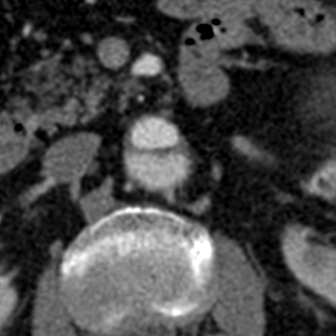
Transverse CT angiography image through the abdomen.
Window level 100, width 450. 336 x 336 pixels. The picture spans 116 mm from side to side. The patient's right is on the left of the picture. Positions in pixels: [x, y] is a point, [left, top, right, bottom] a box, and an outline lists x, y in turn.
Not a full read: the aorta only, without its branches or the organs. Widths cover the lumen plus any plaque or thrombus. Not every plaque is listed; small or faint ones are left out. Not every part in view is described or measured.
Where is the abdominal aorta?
[127, 120, 189, 188].
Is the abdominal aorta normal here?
Dissected, with a true and a false lumen.
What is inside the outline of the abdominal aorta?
True lumen: outline [144, 120, 162, 120, 172, 126, 176, 142, 172, 146, 154, 148, 135, 146, 132, 130], on the anterior side, near 210 HU. False lumen: [158, 171], on the posterior side, about 170 HU. Non-calcified wall material: [132, 150], on the right side; outline [179, 139, 188, 146, 188, 157, 148, 154, 149, 149, 172, 147], on the left side.
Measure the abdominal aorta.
Diameter about 23 mm.